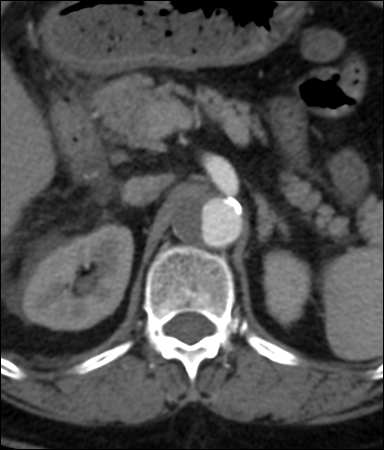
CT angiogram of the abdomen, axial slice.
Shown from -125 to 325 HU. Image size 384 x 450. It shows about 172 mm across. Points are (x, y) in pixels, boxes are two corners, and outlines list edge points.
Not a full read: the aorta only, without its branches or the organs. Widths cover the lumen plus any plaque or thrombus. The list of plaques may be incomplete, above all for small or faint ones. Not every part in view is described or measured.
Findings:
Abdominal aorta (174, 189)-(240, 249): dissected segment, 31 x 27 mm. True lumen: (220, 225), along the left posterior wall, about 210 HU. Non-calcified wall material: outline (197, 189) (212, 189) (221, 194) (221, 197) (211, 198) (201, 208) (201, 238) (209, 249) (189, 246) (174, 227) (177, 204) (189, 192), along the right wall. Calcified plaque: (233, 202), along the left anterior wall.
IMPRESSION
Dissection of the abdominal aorta. Calcified plaque.